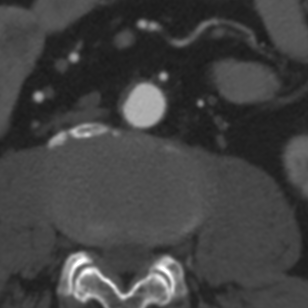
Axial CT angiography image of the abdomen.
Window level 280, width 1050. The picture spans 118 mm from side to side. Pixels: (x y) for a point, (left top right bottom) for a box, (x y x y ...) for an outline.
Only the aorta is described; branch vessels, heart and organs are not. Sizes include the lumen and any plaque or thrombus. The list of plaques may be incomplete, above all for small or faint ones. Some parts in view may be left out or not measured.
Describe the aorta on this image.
Abdominal aorta: outline (133 81 151 81 165 95 165 113 151 127 133 127 119 113 119 95)
- finding: not aneurysmal, dissected or narrowed
- size: diameter about 18 mm
- patent lumen: outline (142 83 152 84 160 90 165 106 154 124 135 127 124 116 123 107 136 85)
- non-calcified wall material: outline (132 82 136 84 135 87 120 107 119 95), on the right anterior side